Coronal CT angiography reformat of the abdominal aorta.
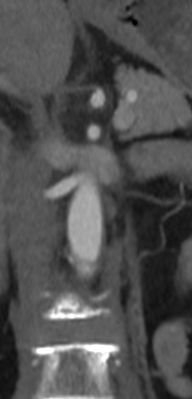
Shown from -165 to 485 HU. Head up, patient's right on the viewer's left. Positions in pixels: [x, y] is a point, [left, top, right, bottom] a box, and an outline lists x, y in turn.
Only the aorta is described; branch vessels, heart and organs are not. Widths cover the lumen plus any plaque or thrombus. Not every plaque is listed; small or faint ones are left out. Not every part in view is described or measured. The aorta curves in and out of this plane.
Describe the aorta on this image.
Abdominal aorta [63, 175, 102, 273]: no aneurysm, dissection or stenosis.